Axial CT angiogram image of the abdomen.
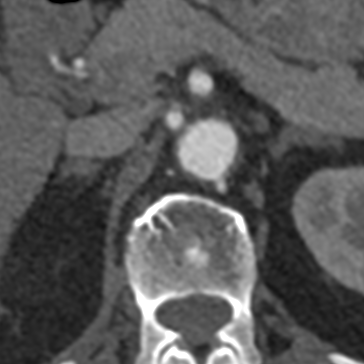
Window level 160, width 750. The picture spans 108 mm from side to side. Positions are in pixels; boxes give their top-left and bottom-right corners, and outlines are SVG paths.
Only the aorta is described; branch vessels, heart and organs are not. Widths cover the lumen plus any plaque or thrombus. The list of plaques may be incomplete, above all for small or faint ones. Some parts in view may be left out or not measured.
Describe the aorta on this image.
Abdominal aorta x1=178 y1=120 x2=235 y2=178: not aneurysmal, dissected or narrowed, diameter about 18 mm. Patent lumen: near 350 HU.